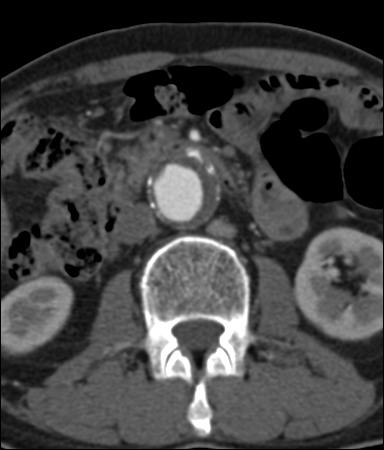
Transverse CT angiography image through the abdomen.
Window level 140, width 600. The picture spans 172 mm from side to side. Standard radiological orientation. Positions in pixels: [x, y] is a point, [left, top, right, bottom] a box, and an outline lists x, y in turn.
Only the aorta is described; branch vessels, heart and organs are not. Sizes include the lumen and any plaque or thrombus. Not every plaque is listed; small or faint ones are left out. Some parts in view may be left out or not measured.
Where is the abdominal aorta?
Outline [183, 149, 197, 150, 210, 162, 218, 174, 221, 185, 221, 194, 215, 210, 204, 221, 188, 227, 179, 227, 162, 221, 149, 206, 146, 194, 147, 177, 152, 168, 165, 156].
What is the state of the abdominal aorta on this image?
Aneurysm.
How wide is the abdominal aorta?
Measuring 35 by 34 mm.
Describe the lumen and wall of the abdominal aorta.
Patent lumen: [178, 193]. Non-calcified wall material: [151, 195], on the right side; outline [178, 152, 207, 161, 206, 170, 219, 178, 213, 190, 215, 210, 188, 227, 168, 224, 155, 214, 186, 221, 200, 207, 200, 179, 188, 167, 167, 164, 153, 181, 152, 168].